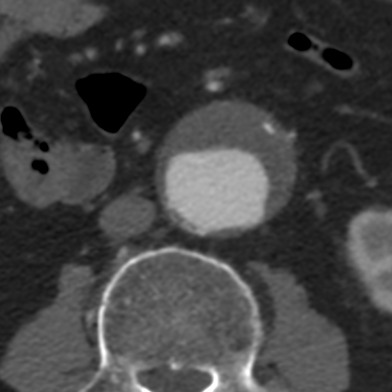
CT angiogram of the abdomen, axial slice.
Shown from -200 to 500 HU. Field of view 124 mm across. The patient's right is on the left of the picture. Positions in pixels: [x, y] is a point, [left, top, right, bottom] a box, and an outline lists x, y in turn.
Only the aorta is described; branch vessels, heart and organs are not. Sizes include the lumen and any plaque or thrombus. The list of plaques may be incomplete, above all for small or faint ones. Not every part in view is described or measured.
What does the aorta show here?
Abdominal aorta outline [217, 104, 254, 110, 275, 123, 292, 144, 295, 176, 288, 194, 260, 220, 226, 235, 192, 233, 168, 211, 157, 169, 170, 134, 183, 121]: aneurysmal, diameter about 42 mm. Contrast-filled lumen: [218, 189], on the right posterior side, near 270 HU. Non-calcified wall material: [225, 128], on the anterior side, near 30 HU.